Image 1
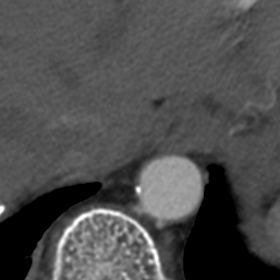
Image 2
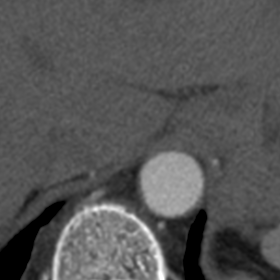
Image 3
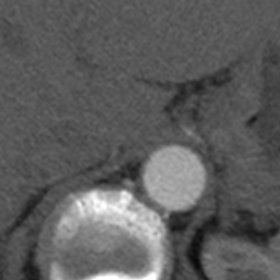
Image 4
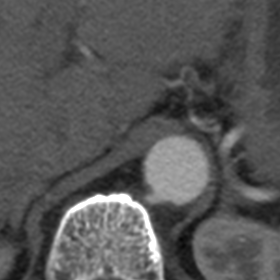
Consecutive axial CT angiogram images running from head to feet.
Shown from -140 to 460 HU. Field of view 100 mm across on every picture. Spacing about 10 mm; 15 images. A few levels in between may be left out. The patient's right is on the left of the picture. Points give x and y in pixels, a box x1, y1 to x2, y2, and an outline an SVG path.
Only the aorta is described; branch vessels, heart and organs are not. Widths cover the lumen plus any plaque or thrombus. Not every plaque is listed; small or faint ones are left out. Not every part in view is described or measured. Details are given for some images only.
Image 2. Aorta x1=141 y1=154 x2=202 y2=215: single lumen, without aneurysm or stenosis, diameter about 22 mm.
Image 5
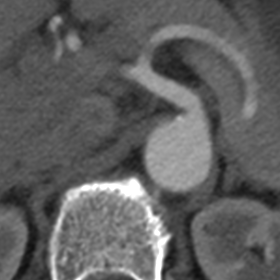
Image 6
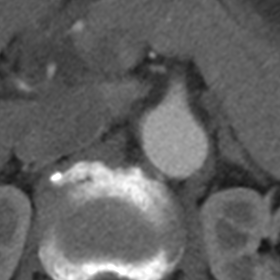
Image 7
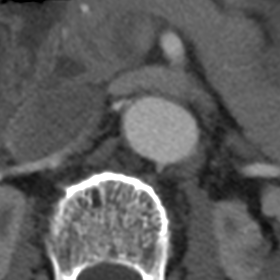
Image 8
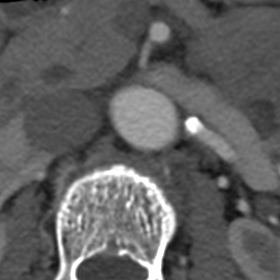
Image 7. Abdominal aorta x1=126 y1=98 x2=194 y2=161: single lumen, without aneurysm or stenosis, short axis about 22 mm (oblique cut).
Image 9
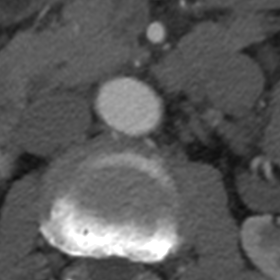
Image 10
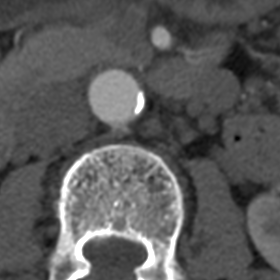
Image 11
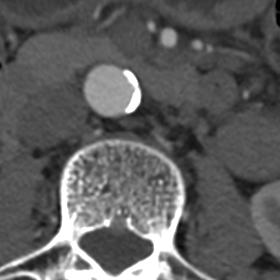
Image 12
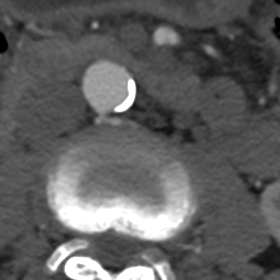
Image 12. Abdominal aorta x1=85 y1=62 x2=136 y2=112: not aneurysmal, dissected or narrowed, 20 x 17 mm. Calcified plaque: (x=131, y=86), along the left wall.
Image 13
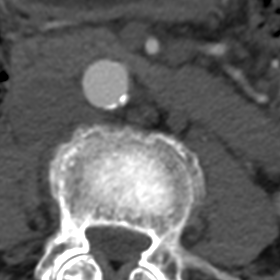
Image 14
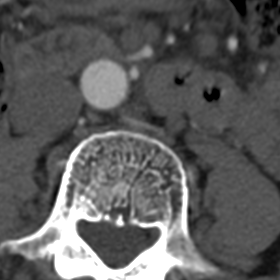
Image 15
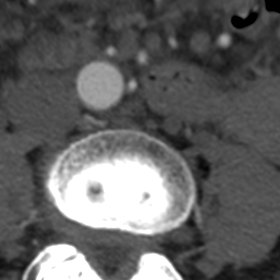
Image 15. Abdominal aorta x1=77 y1=62 x2=121 y2=106: no aneurysm, dissection or stenosis, about 16 mm across.
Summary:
No aneurysm, dissection or stenosis on these images. Atherosclerosis, with calcified plaque.